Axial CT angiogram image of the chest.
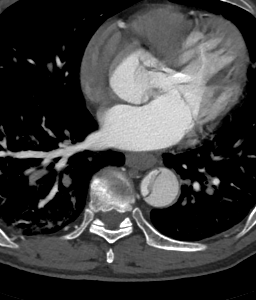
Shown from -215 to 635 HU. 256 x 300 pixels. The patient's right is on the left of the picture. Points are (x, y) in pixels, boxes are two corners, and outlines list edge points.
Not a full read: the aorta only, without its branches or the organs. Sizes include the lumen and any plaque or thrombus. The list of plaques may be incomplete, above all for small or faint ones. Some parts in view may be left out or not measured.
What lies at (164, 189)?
False lumen of the descending thoracic aorta.
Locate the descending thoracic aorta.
(140, 167)-(178, 206).
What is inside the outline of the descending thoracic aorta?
True lumen: outline (152, 170) (157, 170) (157, 172) (145, 195) (142, 195) (140, 188) (141, 181), along the right anterior wall, about 400 HU. False lumen: outline (160, 168) (168, 169) (173, 173) (178, 182) (178, 191) (170, 203) (162, 206) (154, 206) (148, 203) (145, 200) (145, 197) (151, 193) (149, 188) (155, 177) (161, 173) (159, 171), near 360 HU.
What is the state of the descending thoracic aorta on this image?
Dissected, with a true and a false lumen.